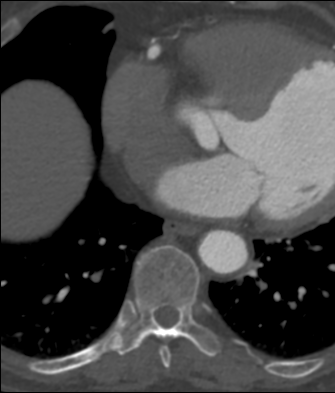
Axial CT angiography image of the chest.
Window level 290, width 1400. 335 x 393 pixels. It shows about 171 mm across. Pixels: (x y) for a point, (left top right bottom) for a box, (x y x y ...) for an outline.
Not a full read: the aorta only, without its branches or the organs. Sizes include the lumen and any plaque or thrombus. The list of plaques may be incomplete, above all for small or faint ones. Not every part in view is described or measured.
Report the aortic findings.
Descending thoracic aorta: (199 231 247 273)
- finding: not aneurysmal, dissected or narrowed
- size: 26 x 22 mm